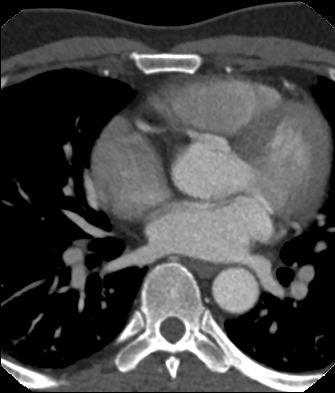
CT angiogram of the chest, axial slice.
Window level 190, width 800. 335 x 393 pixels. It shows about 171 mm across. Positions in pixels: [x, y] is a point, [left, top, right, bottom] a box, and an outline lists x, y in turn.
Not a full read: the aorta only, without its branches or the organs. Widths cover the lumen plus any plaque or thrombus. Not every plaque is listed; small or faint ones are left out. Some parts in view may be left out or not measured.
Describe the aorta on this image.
Descending aorta outline [232, 267, 247, 270, 257, 283, 256, 299, 241, 312, 228, 311, 214, 297, 215, 279, 222, 271]: unremarkable, diameter about 23 mm. Lumen: near 350 HU.